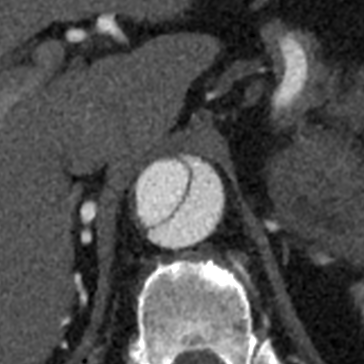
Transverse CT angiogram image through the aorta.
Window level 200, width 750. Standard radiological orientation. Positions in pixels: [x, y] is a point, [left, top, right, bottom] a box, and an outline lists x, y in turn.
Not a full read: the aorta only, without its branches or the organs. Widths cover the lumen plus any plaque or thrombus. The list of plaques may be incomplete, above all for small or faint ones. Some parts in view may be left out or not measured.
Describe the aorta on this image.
[{"segment": "aorta", "location": "outline [180, 154, 200, 157, 212, 167, 221, 180, 223, 207, 214, 229, 200, 241, 170, 248, 155, 244, 147, 236, 147, 229, 136, 212, 136, 182, 150, 163, 175, 159]", "finding": "dissection", "true lumen": "outline [159, 159, 185, 162, 187, 182, 184, 189, 178, 191, 180, 198, 171, 198, 173, 205, 166, 212, 141, 223, 136, 212, 136, 182, 140, 173], on the right anterior side", "false lumen": "[194, 216], on the left posterior side, about 380 HU"}]